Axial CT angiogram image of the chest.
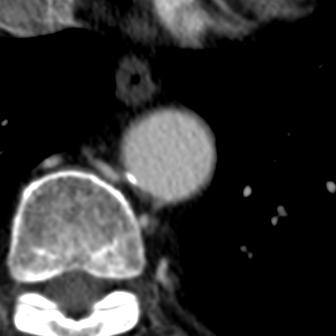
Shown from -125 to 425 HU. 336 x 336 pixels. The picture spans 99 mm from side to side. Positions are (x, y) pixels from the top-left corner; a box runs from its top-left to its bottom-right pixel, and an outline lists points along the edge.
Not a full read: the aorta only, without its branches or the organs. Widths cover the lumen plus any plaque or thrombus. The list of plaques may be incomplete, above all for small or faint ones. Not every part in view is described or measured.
FINDINGS
Descending aorta (121, 113)-(212, 199): single lumen, without aneurysm or stenosis, diameter about 26 mm. Calcified plaque: (131, 178), along the right posterior wall.
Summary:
No aneurysm, dissection or stenosis here. Atherosclerosis, with calcified plaque.